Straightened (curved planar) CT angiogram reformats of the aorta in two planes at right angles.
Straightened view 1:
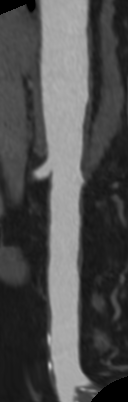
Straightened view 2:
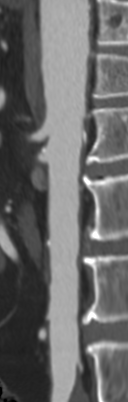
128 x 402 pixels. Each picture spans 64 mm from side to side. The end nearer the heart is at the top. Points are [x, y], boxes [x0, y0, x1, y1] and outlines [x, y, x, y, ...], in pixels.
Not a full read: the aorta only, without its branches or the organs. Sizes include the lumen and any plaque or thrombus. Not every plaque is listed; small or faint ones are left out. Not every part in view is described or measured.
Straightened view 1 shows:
Aorta from the descending thoracic part to the abdominal part outline [40, 0, 87, 0, 88, 99, 82, 123, 76, 265, 77, 352, 80, 370, 89, 383, 73, 391, 72, 401, 60, 401, 56, 379, 48, 368, 51, 349, 47, 338, 52, 319, 48, 289, 52, 176, 49, 174, 42, 109]: single lumen, without aneurysm or stenosis, greatest width here about 24 mm.
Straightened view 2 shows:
Aorta from the descending thoracic part to the abdominal part outline [40, 0, 88, 0, 90, 4, 85, 116, 82, 120, 85, 137, 79, 153, 77, 177, 79, 357, 67, 401, 59, 401, 53, 386, 47, 318, 51, 282, 51, 256, 46, 244, 50, 236, 49, 165, 45, 155, 40, 154, 48, 141, 42, 128, 47, 109, 41, 69]: single lumen, without aneurysm or stenosis, greatest width here about 24 mm.
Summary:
No aneurysm, dissection or stenosis here.